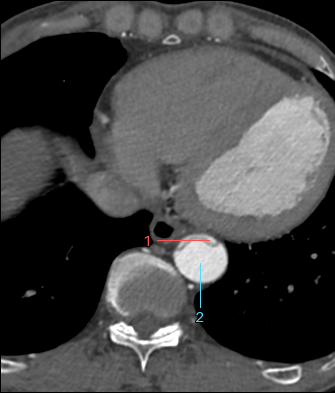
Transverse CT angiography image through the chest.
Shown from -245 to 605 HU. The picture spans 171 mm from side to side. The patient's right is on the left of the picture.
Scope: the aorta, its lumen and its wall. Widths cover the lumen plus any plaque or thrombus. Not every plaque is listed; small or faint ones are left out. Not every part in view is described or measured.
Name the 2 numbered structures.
1. True lumen of the descending thoracic aorta.
2. False lumen of the descending thoracic aorta.
Dissection of the descending thoracic aorta.